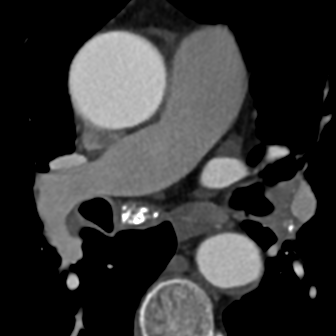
Axial CT angiography image of the chest.
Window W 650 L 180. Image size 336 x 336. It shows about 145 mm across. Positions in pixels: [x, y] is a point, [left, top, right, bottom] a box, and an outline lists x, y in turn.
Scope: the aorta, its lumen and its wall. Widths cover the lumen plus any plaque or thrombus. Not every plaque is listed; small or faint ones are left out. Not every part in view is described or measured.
Aorta:
Ascending aorta [70, 32, 164, 127]: mild dilatation, diameter about 41 mm. Lumen: about 330 HU.
Descending aorta [198, 234, 259, 292]: single lumen, without aneurysm or stenosis, 28 x 24 mm. Non-calcified wall material: outline [253, 279, 256, 279, 256, 283, 246, 291, 232, 292, 226, 289], along the left posterior wall, near 50 HU.
Conclusion:
Mild dilatation of the ascending aorta. Atherosclerosis, with non-calcified plaque or thrombus.